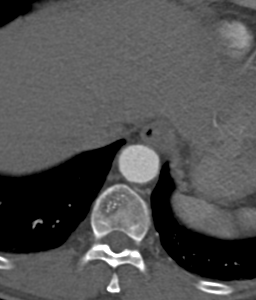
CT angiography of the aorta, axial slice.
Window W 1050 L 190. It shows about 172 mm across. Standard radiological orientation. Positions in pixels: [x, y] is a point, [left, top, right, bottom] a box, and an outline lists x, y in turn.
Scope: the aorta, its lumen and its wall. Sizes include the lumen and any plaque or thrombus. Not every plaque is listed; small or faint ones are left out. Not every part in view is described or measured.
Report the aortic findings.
Aorta: [119, 145, 157, 182]
- finding: no aneurysm, dissection or stenosis
- size: diameter about 26 mm